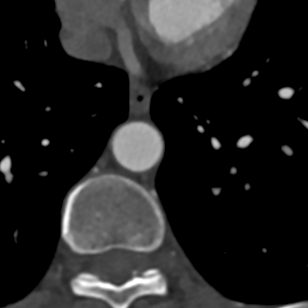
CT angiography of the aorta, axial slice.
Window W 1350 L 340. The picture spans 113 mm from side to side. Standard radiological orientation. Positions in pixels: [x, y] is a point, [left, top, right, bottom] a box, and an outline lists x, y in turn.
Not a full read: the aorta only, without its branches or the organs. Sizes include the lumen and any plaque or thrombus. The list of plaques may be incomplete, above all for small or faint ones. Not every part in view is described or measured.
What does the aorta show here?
Aorta: [115, 124, 159, 169]
- finding: single lumen, without aneurysm or stenosis
- size: 17 x 16 mm
- lumen: about 520 HU